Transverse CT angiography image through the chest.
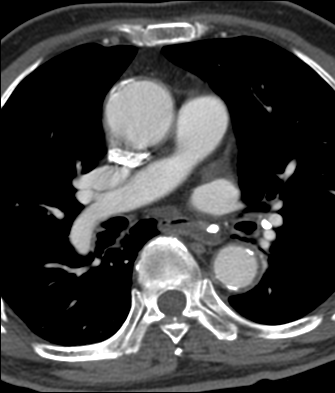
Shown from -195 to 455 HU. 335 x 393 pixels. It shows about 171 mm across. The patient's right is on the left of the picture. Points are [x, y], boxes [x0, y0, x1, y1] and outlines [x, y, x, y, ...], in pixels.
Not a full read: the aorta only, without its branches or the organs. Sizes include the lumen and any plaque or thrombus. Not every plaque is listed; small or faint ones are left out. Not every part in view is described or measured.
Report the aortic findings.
Ascending aorta outline [124, 79, 151, 81, 160, 85, 171, 97, 173, 120, 167, 132, 156, 143, 149, 144, 145, 148, 135, 148, 122, 139, 114, 138, 106, 121, 107, 97, 113, 86]: borderline in width, below aneurysm size; no dissection or stenosis, measuring 36 by 35 mm.
Descending thoracic aorta outline [228, 246, 249, 248, 256, 261, 254, 276, 246, 285, 237, 290, 229, 289, 215, 275, 215, 259]: not aneurysmal, dissected or narrowed, diameter about 22 mm. Lumen: near 260 HU. Wall calcification: [230, 287], along the posterior wall; [250, 252], along the left anterior wall.